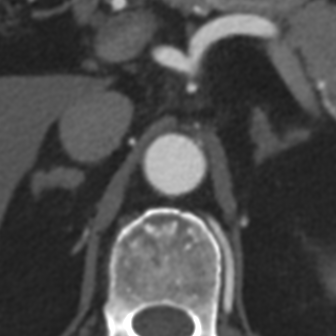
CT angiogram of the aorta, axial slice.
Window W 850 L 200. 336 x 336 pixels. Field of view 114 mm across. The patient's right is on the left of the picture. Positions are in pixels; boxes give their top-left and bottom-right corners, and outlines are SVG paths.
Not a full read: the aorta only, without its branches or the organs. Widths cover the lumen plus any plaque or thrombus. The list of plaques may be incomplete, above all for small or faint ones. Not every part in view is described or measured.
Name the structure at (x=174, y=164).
Patent lumen of the aorta.
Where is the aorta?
Outline M165 133L183 135L195 141L205 159L200 181L181 194H164L145 173V151Z.
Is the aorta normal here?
No aneurysm, dissection or stenosis.
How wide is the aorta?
Measuring 21 by 21 mm.
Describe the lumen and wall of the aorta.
Patent lumen: about 400 HU.